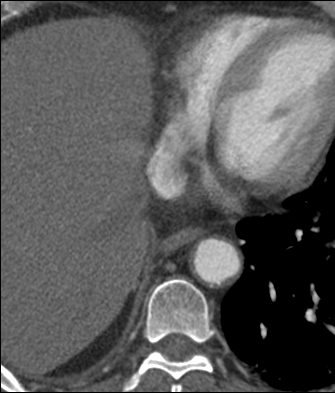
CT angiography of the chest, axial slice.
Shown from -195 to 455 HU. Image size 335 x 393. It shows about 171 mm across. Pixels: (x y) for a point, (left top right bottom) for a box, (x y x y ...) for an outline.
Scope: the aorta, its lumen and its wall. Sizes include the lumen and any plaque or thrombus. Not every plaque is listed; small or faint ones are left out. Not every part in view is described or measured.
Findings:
Descending thoracic aorta (190 236 241 287): not aneurysmal, dissected or narrowed, diameter about 27 mm. Lumen: (216 260). Non-calcified plaque or thrombus: (192 264), along the right wall; (227 281), on the left posterior side.
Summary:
No aneurysm, dissection or stenosis here. Non-calcified plaque or thrombus.